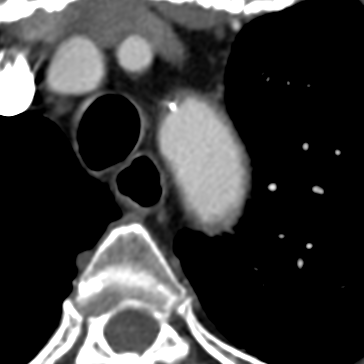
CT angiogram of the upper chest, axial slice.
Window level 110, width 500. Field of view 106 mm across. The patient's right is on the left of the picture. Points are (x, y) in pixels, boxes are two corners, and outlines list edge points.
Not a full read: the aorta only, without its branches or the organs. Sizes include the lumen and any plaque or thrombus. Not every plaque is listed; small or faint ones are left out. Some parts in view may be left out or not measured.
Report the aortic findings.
Aortic arch (162, 106)-(239, 213): not aneurysmal, dissected or narrowed, only partly in this plane. Lumen: about 230 HU.